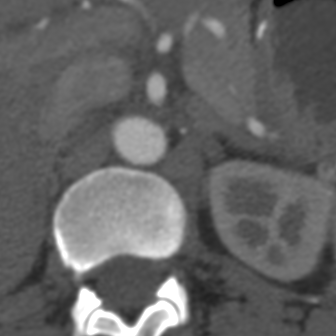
Transverse CT angiography image through the abdomen.
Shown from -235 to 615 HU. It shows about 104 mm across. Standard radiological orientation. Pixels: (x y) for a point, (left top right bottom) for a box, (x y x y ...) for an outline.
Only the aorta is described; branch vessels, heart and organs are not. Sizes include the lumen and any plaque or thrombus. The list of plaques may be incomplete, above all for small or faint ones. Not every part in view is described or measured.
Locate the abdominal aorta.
(113 118 164 163).
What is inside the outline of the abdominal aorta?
Lumen: about 320 HU.
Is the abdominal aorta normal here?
Normal.
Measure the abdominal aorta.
17 x 14 mm.